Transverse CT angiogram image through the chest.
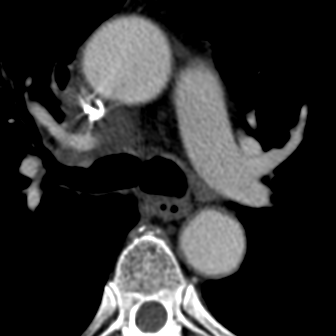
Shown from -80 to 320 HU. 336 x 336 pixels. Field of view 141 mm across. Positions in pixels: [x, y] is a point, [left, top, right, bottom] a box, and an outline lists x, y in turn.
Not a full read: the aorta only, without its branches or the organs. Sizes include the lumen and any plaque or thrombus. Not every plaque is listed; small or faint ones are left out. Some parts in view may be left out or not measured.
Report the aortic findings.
Ascending aorta: [84, 18, 169, 102]
- finding: borderline calibre; not dissected or narrowed
- size: about 36 mm across
Descending thoracic aorta: [178, 207, 243, 277]
- finding: single lumen, without aneurysm or stenosis
- size: measuring 30 by 28 mm
- contrast-filled lumen: about 180 HU
- non-calcified wall material: outline [196, 210, 200, 212, 186, 227, 181, 228, 184, 217], on the right anterior side